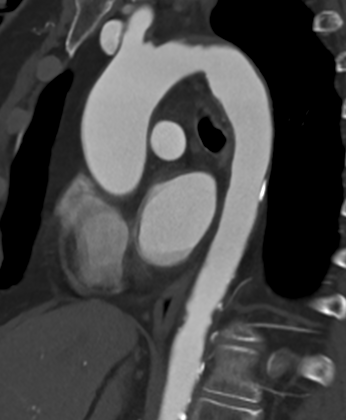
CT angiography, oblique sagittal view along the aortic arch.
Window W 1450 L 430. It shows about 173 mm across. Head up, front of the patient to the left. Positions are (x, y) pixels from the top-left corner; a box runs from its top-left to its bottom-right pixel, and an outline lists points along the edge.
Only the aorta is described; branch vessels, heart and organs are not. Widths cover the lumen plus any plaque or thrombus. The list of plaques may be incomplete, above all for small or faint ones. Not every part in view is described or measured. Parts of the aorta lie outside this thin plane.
Findings:
Aorta from the ascending part to the diaphragm outline (200, 37) (237, 49) (263, 83) (272, 127) (267, 188) (206, 333) (204, 367) (187, 417) (157, 419) (172, 343) (221, 219) (233, 128) (202, 71) (181, 78) (157, 103) (142, 171) (90, 171) (81, 121) (93, 84) (121, 44): single lumen, without aneurysm or stenosis, up to about 34 mm wide on this picture. Non-calcified plaque or thrombus: outline (198, 38) (214, 40) (215, 43) (211, 45) (186, 43) (187, 40). Wall calcification: (183, 417); (202, 366); (262, 192).
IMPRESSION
No aneurysm, dissection or stenosis here. Atherosclerosis, with calcified and non-calcified wall material.